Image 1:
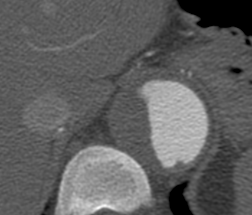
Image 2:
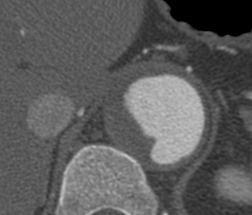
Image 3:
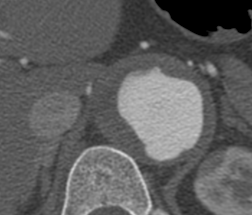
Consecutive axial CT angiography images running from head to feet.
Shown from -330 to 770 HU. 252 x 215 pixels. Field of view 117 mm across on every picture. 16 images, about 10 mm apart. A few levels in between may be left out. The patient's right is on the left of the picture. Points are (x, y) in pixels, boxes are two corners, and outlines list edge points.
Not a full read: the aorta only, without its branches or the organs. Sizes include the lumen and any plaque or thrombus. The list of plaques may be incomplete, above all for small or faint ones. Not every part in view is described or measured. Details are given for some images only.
Image 1. Aorta (119, 79)-(207, 166): aneurysmal, 43 x 40 mm. Patent lumen: (168, 105), on the anterior side. Non-calcified wall material: (137, 137), on the right side.
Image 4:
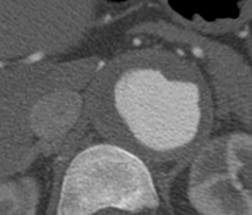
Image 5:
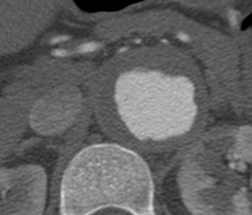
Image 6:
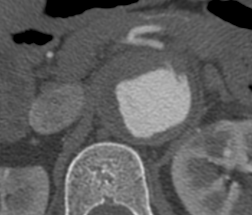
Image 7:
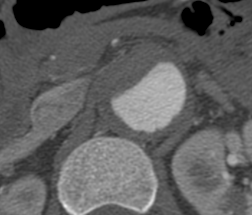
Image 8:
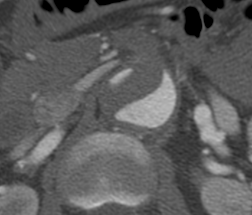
Image 7. Abdominal aorta (102, 52)-(188, 139): aneurysm, about 40 mm across. Patent lumen: (140, 104). Non-calcified wall material: (133, 71), on the right anterior side.
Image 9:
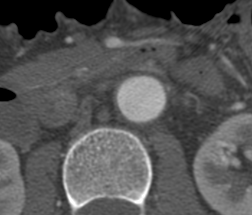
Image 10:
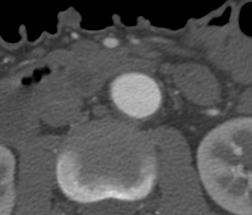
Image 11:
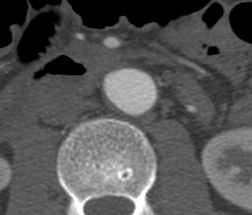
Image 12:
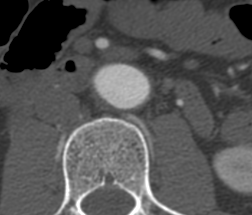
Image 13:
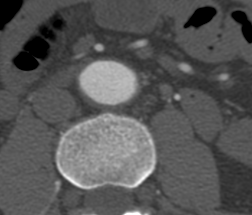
Image 9. Abdominal aorta (117, 77)-(164, 120): single lumen, without aneurysm or stenosis, about 21 mm across.
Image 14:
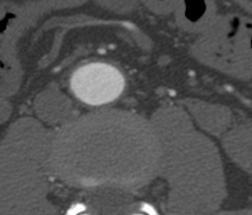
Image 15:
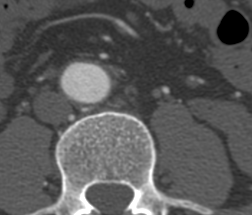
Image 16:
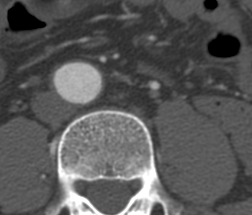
Image 15. Abdominal aorta (61, 64)-(108, 101): no aneurysm, dissection or stenosis, short axis about 18 mm (oblique cut).
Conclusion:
Aneurysm of the aorta, seen from images 1 to 8, widest on image 4 (short axis about 47 mm). Non-calcified plaque or thrombus.